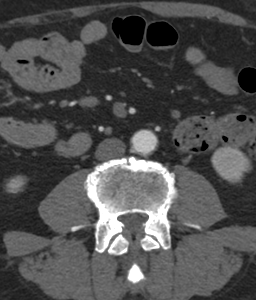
Transverse CT angiogram image through the abdomen.
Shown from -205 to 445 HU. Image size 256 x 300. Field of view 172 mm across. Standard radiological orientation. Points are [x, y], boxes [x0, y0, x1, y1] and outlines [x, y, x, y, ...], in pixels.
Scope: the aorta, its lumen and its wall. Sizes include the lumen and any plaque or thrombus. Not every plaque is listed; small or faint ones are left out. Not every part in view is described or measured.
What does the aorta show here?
Abdominal aorta: [133, 131, 155, 152]
- finding: single lumen, without aneurysm or stenosis
- size: 15 x 14 mm